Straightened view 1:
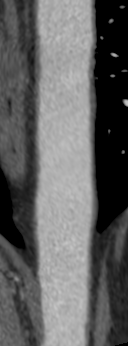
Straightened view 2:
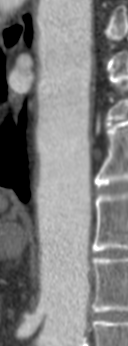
CT angiogram: the aorta straightened along its center line, two perpendicular views.
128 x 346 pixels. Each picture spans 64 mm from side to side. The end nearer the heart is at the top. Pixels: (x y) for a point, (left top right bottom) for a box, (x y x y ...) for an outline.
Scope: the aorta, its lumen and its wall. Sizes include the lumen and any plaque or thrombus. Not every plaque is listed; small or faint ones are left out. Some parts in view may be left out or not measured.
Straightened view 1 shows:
Aorta from the descending thoracic part to the abdominal part (36 0 93 345): single lumen, without aneurysm or stenosis, up to about 28 mm wide on this picture.
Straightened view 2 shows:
Aorta from the descending thoracic part to the abdominal part (36 0 92 345): single lumen, without aneurysm or stenosis, greatest width here about 27 mm. Calcified plaque: (85 345).
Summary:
No aneurysm, dissection or stenosis here. Atherosclerosis, with calcified plaque.